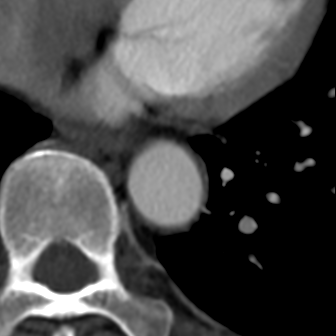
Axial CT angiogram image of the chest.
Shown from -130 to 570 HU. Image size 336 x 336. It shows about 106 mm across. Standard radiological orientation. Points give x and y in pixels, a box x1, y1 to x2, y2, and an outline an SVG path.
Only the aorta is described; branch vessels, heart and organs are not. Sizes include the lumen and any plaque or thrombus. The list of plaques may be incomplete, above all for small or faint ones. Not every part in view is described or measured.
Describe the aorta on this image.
Descending aorta: x1=129 y1=144 x2=205 y2=228
- finding: no aneurysm, dissection or stenosis
- size: about 25 mm across